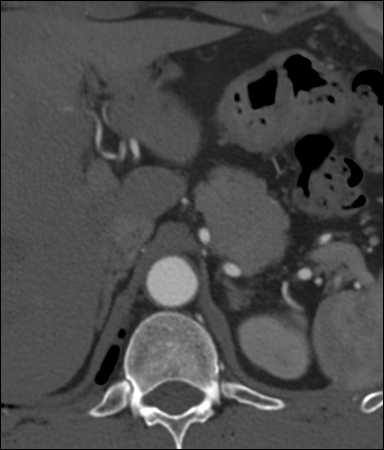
Axial CT angiogram image of the aorta.
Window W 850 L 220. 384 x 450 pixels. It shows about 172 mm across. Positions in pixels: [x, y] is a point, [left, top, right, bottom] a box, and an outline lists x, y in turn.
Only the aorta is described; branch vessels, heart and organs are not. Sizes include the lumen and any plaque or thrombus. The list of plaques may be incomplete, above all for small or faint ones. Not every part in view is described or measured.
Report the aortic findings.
Aorta outline [166, 257, 184, 260, 197, 279, 194, 294, 179, 305, 162, 305, 147, 288, 147, 275, 152, 265]: no aneurysm, dissection or stenosis, 23 x 22 mm.